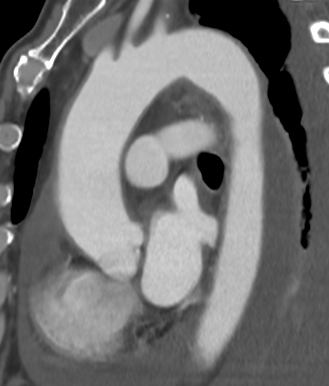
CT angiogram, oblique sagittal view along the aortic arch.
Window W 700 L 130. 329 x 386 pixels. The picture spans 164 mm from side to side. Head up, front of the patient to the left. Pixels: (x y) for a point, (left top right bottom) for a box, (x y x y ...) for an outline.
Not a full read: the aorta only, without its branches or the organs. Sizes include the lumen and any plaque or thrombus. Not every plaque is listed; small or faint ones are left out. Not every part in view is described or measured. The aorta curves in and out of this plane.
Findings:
Aorta from the ascending part to the descending thoracic part (51 29 275 357): no dissection or stenosis seen; the true width is hard to judge on this cut, up to about 33 mm wide on this picture. Non-calcified wall material: outline (88 69 92 71 79 93 77 96 71 96 70 93 75 90); outline (201 87 203 87 207 93 210 92 211 94 214 94 233 118 233 138 221 137 224 126 223 117 220 115 217 102 208 96 206 92 202 93 200 89); outline (254 67 260 72 260 76 266 79 267 105 270 107 270 115 273 117 275 126 275 130 269 132 268 138 258 137 261 110 258 78 253 70).
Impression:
No dissection or stenosis here. Atherosclerosis, with non-calcified plaque or thrombus.